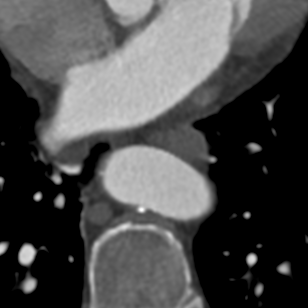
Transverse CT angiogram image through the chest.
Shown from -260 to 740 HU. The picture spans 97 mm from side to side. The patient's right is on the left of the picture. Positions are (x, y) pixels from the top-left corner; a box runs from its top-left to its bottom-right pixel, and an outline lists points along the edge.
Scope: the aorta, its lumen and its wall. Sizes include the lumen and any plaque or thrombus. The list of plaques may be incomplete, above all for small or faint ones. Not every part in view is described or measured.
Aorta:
Descending aorta (105, 147)-(206, 216): no aneurysm, dissection or stenosis, short axis about 20 mm (oblique cut). Wall calcification: (141, 209), along the right posterior wall.
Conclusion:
No aneurysm, dissection or stenosis here. Atherosclerosis, with calcified plaque.